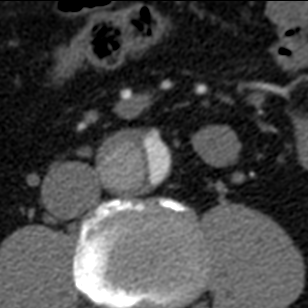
Axial CT angiography image of the abdomen.
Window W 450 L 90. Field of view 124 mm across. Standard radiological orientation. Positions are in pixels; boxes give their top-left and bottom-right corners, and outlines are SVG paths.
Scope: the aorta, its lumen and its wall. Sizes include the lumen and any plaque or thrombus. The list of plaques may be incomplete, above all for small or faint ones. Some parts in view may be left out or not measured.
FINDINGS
Abdominal aorta outline M118 135L138 138L157 135L160 138L169 154V170L157 184H147L132 192H118L101 180L96 170V157L101 147Z: dissection, measuring 30 by 23 mm. True lumen: outline M146 135H157L169 154V170L157 184H153L148 172L146 148L143 146Z, along the left wall, about 190 HU. False lumen: outline M122 145L126 147L125 157L133 150L140 155L141 161L134 163V171L129 174L135 178V173L142 171V177L125 189H119L118 182L108 186V174L101 180L105 168L125 162L117 157L105 161L111 150Z, on the right posterior side, about 110 HU. Non-calcified plaque or thrombus: outline M118 135L137 137L142 140L145 148L148 181L136 191H125L138 186L144 171L140 149H134L133 142L125 141L111 149L108 155H104L101 164L96 165L101 147Z, on the right anterior side, about 40 HU.
Impression:
Dissection of the abdominal aorta.